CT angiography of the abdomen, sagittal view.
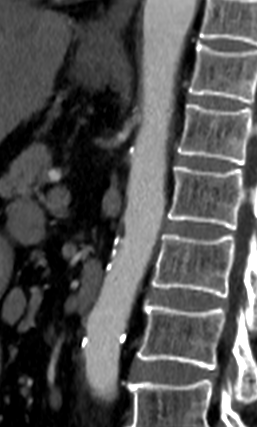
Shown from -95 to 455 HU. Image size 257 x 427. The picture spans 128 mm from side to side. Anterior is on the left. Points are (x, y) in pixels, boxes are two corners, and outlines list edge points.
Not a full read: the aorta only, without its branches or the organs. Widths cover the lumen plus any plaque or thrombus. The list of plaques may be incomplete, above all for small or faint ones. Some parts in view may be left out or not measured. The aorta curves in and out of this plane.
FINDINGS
Aorta from the descending thoracic part to the abdominal part outline (146, 0) (195, 1) (172, 74) (172, 125) (166, 131) (162, 153) (163, 212) (124, 320) (125, 341) (117, 350) (113, 391) (100, 393) (82, 381) (81, 360) (86, 358) (82, 342) (129, 203) (133, 145) (141, 131) (137, 98) (144, 96): single lumen, without aneurysm or stenosis, greatest width here about 22 mm. Non-calcified plaque or thrombus: outline (82, 360) (85, 362) (89, 379) (87, 384) (81, 378); (122, 231); (140, 101). Wall calcification: (84, 342); (109, 266); (114, 252); (116, 241); (122, 338); (133, 149).
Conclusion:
No aneurysm, dissection or stenosis here. Atherosclerosis, with calcified and non-calcified wall material.